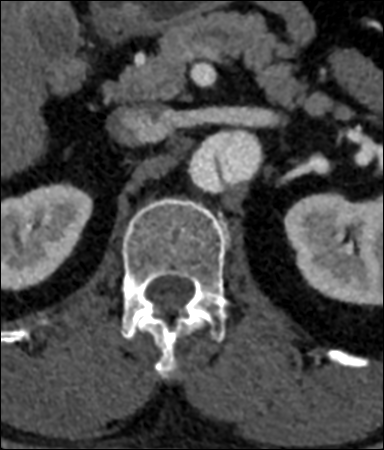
CT angiogram of the abdomen, axial slice.
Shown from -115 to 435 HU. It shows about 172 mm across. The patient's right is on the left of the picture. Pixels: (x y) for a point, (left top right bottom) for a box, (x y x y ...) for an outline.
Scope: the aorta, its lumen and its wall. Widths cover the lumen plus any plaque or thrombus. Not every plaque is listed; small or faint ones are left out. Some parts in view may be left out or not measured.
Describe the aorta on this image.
[{"segment": "abdominal aorta", "location": "outline (236 132 243 132 257 144 258 161 255 169 246 179 228 182 220 189 204 189 199 186 191 172 191 162 197 151 210 137)", "finding": "dissection, with two lumens", "size": "short axis about 23 mm (oblique cut)", "true lumen": "outline (236 132 243 132 255 141 258 147 258 161 246 179 227 182 222 171 221 147 225 138), along the left wall, about 280 HU", "false lumen": "outline (219 134 225 134 225 137 219 154 213 155 213 163 221 188 204 189 192 177 191 162 203 144 210 137), on the right side, about 280 HU"}]